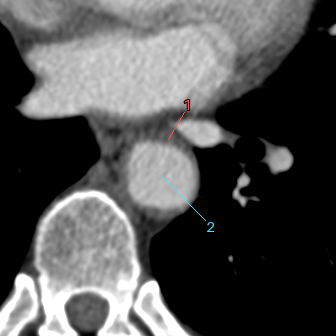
Axial CT angiography image of the chest.
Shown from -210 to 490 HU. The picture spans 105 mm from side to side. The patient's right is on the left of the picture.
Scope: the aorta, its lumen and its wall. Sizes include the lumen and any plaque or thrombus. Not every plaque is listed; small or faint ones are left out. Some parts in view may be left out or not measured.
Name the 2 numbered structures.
1. Non-calcified wall material in the descending thoracic aorta.
2. Contrast-filled lumen of the descending thoracic aorta.
No aneurysm, dissection or stenosis here. Non-calcified plaque or thrombus.